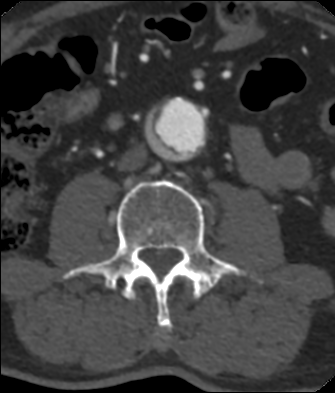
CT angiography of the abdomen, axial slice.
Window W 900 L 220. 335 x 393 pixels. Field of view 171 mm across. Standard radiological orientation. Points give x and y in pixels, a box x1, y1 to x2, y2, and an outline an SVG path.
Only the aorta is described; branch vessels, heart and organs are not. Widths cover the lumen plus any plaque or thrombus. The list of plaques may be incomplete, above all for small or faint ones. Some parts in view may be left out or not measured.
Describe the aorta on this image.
Abdominal aorta x1=147 y1=97 x2=207 y2=159: dissection, 32 x 31 mm. True lumen: outline M176 97L192 103L205 113L202 144L186 159H172L165 150L168 149L175 155L178 152L161 140L162 147L157 148L153 140L154 138L160 139L156 133L155 124L160 117L162 107Z, about 450 HU. False lumen: (x=161, y=152), on the right posterior side, about 240 HU.